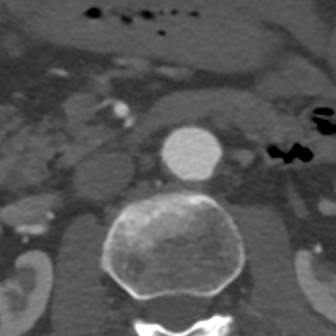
CT angiography of the abdomen, axial slice.
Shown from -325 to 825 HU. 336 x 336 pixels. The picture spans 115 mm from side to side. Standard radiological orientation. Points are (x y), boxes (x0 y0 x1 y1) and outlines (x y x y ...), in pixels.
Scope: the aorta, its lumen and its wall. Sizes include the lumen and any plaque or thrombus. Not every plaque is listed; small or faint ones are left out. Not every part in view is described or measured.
Findings:
Abdominal aorta outline (180 128 206 128 214 136 220 156 206 178 180 180 166 170 162 146 166 138): not aneurysmal, dissected or narrowed, diameter about 19 mm. Contrast-filled lumen: near 470 HU.
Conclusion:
No aneurysm, dissection or stenosis here.